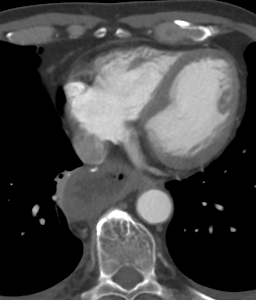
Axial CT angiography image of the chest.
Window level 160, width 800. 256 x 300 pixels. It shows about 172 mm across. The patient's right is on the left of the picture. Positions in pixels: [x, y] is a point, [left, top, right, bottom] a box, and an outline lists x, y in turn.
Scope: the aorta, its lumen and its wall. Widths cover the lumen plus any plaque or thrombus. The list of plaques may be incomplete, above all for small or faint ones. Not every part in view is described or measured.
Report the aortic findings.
Descending aorta [137, 189, 170, 222]: single lumen, without aneurysm or stenosis, diameter about 23 mm.